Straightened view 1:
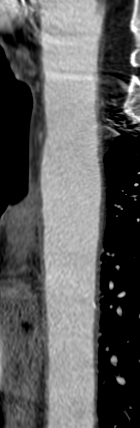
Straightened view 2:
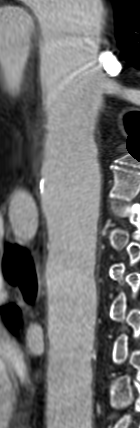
Straightened (curved planar) CT angiography reformats of the aorta in two planes at right angles.
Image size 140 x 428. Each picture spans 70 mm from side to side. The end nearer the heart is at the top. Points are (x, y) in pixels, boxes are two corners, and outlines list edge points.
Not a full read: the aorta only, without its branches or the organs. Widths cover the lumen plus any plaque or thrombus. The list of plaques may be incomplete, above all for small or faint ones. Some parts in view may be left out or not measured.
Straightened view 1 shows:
Aorta from the ascending part to the descending thoracic part (34, 0)-(105, 427): mild dilatation in the descending part, greatest width here about 31 mm. Non-calcified wall material: (41, 232); (44, 335); (101, 224).
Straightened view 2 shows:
Aorta from the ascending part to the descending thoracic part (21, 0)-(114, 427): single lumen, without aneurysm or stenosis, up to about 30 mm wide on this picture. Non-calcified wall material: (45, 254); (97, 255). Wall calcification: (41, 185).
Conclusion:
Mild dilatation of the descending thoracic aorta. Atherosclerosis, with calcified and non-calcified wall material.